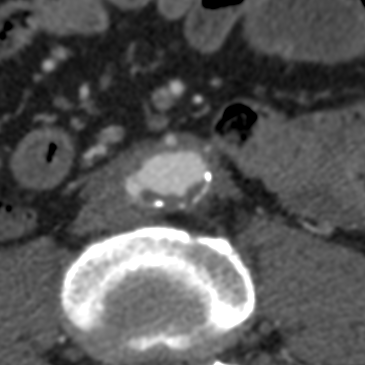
Axial CT angiogram image of the abdomen.
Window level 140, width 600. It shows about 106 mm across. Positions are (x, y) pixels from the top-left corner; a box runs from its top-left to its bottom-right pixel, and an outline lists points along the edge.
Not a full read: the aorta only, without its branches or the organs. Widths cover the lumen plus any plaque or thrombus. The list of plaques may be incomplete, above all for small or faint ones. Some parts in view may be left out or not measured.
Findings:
Abdominal aorta outline (167, 138) (196, 138) (210, 148) (214, 156) (212, 184) (196, 203) (179, 203) (168, 210) (140, 210) (126, 192) (126, 172) (145, 144): wall thickened by plaque or thrombus, with at most mild narrowing of the lumen, 28 x 21 mm. Patent lumen: outline (181, 150) (195, 151) (203, 159) (203, 166) (198, 168) (201, 177) (182, 196) (143, 189) (139, 199) (131, 201) (126, 177) (140, 170) (151, 156), 50% of the cross-section. Non-calcified wall material: (148, 196), on the right posterior side; outline (167, 138) (196, 138) (204, 142) (214, 156) (214, 173) (208, 172) (208, 165) (195, 150) (182, 148) (151, 155) (140, 169) (128, 173) (145, 144), along the anterior wall; outline (192, 187) (197, 190) (196, 196) (187, 203) (171, 207) (164, 199) (165, 195) (182, 197), on the left posterior side. Calcified plaque: (159, 203), along the right posterior wall; (208, 176), along the left wall.
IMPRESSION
Wall thickening (plaque or thrombus) of the abdominal aorta. Aortic wall calcification.